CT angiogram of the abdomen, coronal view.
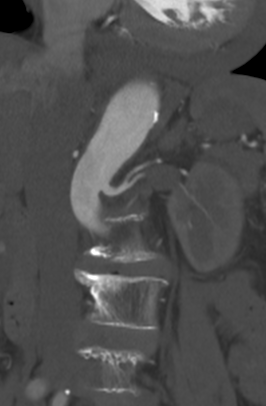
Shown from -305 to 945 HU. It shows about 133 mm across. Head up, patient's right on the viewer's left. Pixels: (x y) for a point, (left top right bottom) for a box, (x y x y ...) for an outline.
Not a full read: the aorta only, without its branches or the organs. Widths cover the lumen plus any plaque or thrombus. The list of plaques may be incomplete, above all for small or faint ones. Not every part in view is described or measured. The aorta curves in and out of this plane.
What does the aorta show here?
Aorta from the diaphragm to the abdominal part outline (131 81 155 83 159 118 139 148 111 179 111 192 99 195 99 218 106 225 107 232 94 232 83 226 72 210 69 193 80 160 79 156 73 155 84 152 104 109 114 94): not aneurysmal, dissected or narrowed, up to about 25 mm wide on this picture. Calcified plaque: (155 115).